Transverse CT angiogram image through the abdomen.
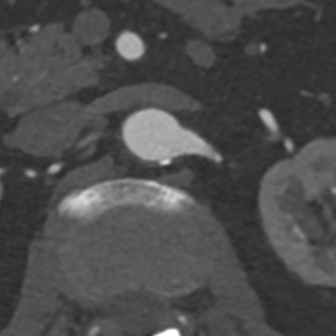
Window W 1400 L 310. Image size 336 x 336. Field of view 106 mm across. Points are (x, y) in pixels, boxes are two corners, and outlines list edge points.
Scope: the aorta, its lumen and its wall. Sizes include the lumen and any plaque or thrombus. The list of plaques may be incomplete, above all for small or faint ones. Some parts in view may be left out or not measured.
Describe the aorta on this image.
Abdominal aorta (123, 111)-(184, 161): no aneurysm, dissection or stenosis, short axis about 16 mm (oblique cut).